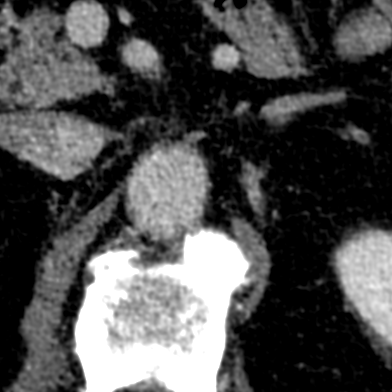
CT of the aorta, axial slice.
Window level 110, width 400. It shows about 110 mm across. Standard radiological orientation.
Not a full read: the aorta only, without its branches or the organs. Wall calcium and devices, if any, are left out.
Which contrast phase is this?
This is a venous-phase CT. The aortic blood measures about 180 HU.